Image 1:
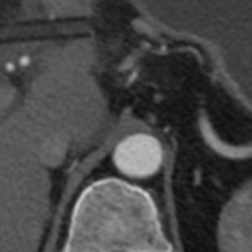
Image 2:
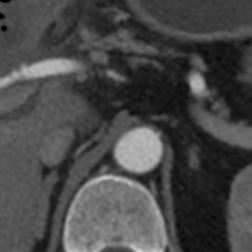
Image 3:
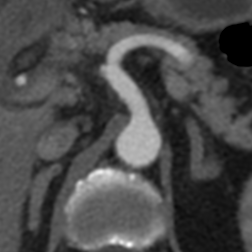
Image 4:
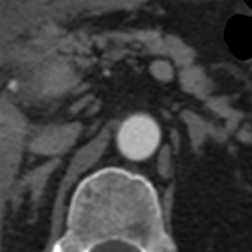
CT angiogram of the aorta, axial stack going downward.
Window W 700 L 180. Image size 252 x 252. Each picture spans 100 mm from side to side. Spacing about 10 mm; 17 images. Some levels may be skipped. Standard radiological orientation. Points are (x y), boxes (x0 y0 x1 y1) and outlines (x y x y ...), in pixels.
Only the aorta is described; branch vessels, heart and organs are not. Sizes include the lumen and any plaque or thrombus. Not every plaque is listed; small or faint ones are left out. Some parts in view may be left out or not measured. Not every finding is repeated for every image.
Image 4. Aorta (119 118 157 157): not aneurysmal, dissected or narrowed, measuring 16 by 15 mm.
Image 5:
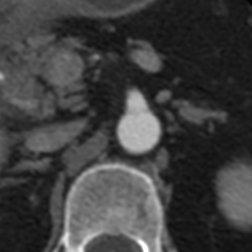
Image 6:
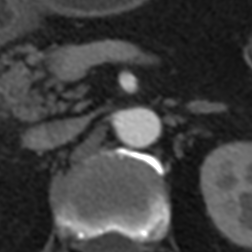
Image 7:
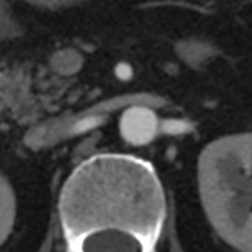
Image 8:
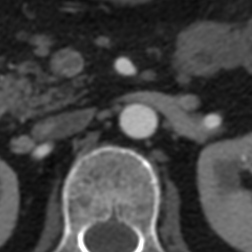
Image 8. Abdominal aorta (123 106 154 135): no aneurysm, dissection or stenosis, 13 x 12 mm.
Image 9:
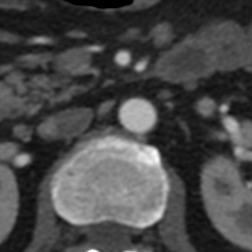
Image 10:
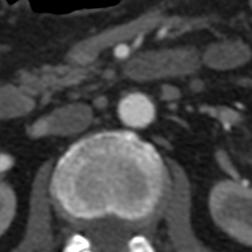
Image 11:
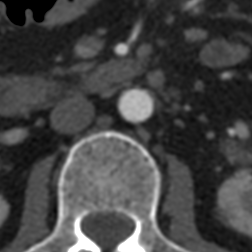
Image 10. Abdominal aorta (121 96 150 125): not aneurysmal, dissected or narrowed, measuring 12 by 12 mm.
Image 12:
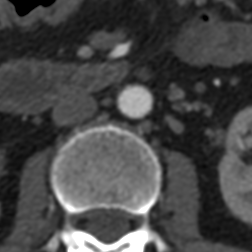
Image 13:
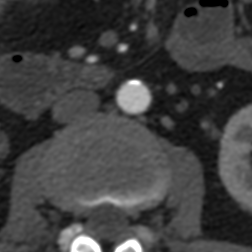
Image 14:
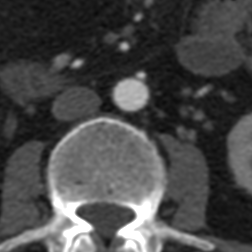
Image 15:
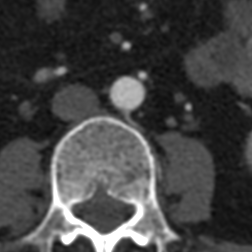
Image 15. Abdominal aorta (112 79 140 106): no aneurysm, dissection or stenosis, 12 x 11 mm.
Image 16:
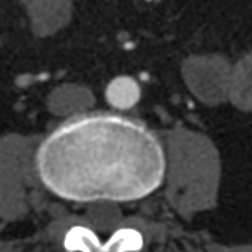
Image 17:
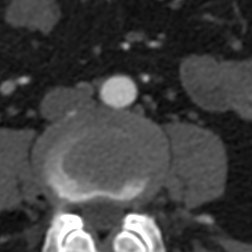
Image 17. Abdominal aorta (104 79 133 105): no aneurysm, dissection or stenosis, 12 x 11 mm.
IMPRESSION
No aneurysm, dissection or stenosis on these images. Atherosclerosis, with calcified plaque.